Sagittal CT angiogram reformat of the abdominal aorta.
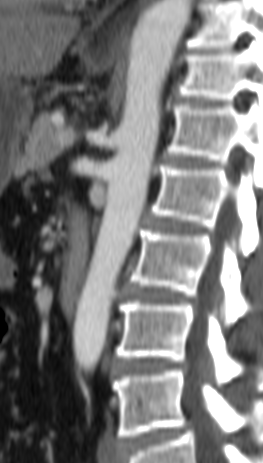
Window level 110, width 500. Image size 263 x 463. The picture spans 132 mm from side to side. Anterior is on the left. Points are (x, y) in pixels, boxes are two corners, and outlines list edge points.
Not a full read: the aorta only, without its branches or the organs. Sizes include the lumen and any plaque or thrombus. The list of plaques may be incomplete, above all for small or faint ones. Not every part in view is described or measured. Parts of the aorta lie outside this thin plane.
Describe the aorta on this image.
[{"segment": "aorta from the descending thoracic part to the abdominal part", "location": "outline (163, 0) (189, 0) (188, 14) (157, 90) (157, 130) (145, 195) (115, 274) (101, 350) (90, 366) (84, 366) (76, 355) (75, 324) (107, 208) (109, 182) (102, 178) (102, 164) (119, 152) (110, 145) (110, 136) (124, 118) (134, 34) (146, 11)", "finding": "unremarkable", "size": "greatest width here about 20 mm"}]